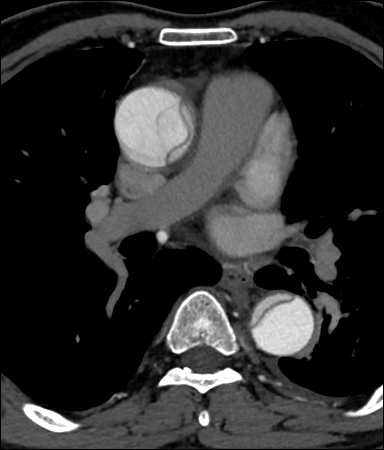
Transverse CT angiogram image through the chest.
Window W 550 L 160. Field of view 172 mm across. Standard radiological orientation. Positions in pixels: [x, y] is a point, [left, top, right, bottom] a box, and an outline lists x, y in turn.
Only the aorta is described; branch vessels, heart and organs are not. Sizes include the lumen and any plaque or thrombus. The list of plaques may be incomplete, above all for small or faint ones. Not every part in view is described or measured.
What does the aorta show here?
Proximal ascending aorta outline [144, 87, 156, 87, 174, 93, 191, 117, 192, 136, 186, 149, 175, 159, 156, 167, 144, 167, 135, 162, 123, 150, 116, 131, 116, 112, 122, 100]: dissection, 36 x 34 mm. True lumen: outline [181, 146, 186, 146, 186, 149, 175, 159, 170, 159, 171, 153], on the left posterior side; [188, 118], on the left side. False lumen: [148, 124], near 290 HU.
Descending thoracic aorta outline [276, 294, 298, 296, 308, 303, 318, 316, 320, 329, 317, 338, 312, 346, 299, 356, 286, 357, 268, 351, 252, 336, 252, 314, 255, 308, 267, 297]: dissected, with a true and a false lumen, about 30 mm across. True lumen: outline [276, 294, 284, 294, 284, 297, 268, 306, 261, 313, 259, 321, 252, 323, 255, 308, 267, 297], along the right anterior wall, about 250 HU. False lumen: outline [296, 297, 305, 302, 311, 311, 311, 335, 297, 350, 288, 353, 273, 353, 262, 348, 254, 340, 252, 329, 273, 306, 291, 302], near 350 HU. Non-calcified wall material: outline [312, 312, 317, 314, 320, 323, 317, 338, 305, 353, 288, 357, 289, 353, 297, 351, 312, 335], along the left posterior wall.
Stanford type A dissection, since it involves the ascending aorta.